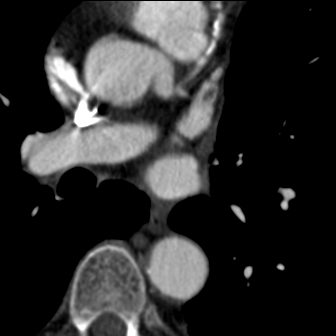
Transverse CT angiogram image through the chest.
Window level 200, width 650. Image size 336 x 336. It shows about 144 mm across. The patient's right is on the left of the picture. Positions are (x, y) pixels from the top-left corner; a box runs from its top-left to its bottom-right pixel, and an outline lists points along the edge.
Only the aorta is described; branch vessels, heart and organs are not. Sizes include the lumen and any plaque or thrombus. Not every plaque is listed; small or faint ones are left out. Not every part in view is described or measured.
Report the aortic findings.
[{"segment": "proximal ascending aorta", "location": "outline (102, 39) (128, 41) (161, 52) (170, 66) (171, 93) (162, 96) (149, 88) (129, 102) (113, 102) (91, 94) (86, 88) (85, 63) (90, 50)", "finding": "no aneurysm, dissection or stenosis", "size": "short axis about 27 mm (oblique cut)"},
{"segment": "descending aorta", "location": "outline (168, 235) (184, 236) (203, 255) (206, 263) (204, 282) (188, 298) (166, 298) (154, 287) (144, 269) (144, 259) (149, 247) (157, 239)", "finding": "not aneurysmal, dissected or narrowed", "size": "measuring 29 by 25 mm", "non-calcified plaque or thrombus": "(147, 261), on the right side"}]